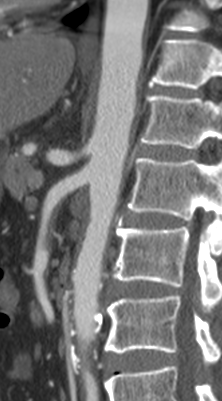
Sagittal CT angiogram reformat of the abdominal aorta.
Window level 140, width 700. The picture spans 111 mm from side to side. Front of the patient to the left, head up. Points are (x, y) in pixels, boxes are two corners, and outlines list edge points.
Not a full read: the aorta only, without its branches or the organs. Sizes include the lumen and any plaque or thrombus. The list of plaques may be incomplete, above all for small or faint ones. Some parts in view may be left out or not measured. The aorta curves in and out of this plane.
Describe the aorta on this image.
Aorta from the descending thoracic part to the abdominal part outline (109, 0) (147, 0) (147, 9) (127, 151) (101, 255) (100, 323) (91, 340) (81, 340) (71, 333) (76, 327) (71, 325) (73, 268) (91, 221) (91, 201) (90, 185) (77, 181) (77, 176) (91, 160) (85, 149) (97, 122): not aneurysmal, dissected or narrowed, up to about 19 mm wide on this picture. Calcified plaque: (72, 332); (99, 317).